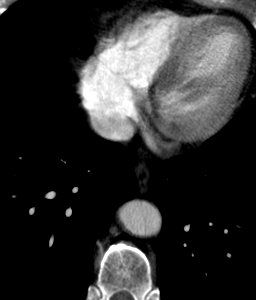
CT angiogram of the chest, axial slice.
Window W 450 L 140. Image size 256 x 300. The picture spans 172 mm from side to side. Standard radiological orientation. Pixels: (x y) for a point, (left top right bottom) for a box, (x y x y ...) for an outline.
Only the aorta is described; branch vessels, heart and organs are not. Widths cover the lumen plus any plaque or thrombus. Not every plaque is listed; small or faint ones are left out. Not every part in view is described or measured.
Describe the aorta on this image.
Descending aorta outline (132 202 144 202 149 204 157 212 159 226 155 231 139 234 133 232 126 226 122 220 121 211 126 205): no aneurysm, dissection or stenosis, short axis about 21 mm (oblique cut). Contrast-filled lumen: near 200 HU.